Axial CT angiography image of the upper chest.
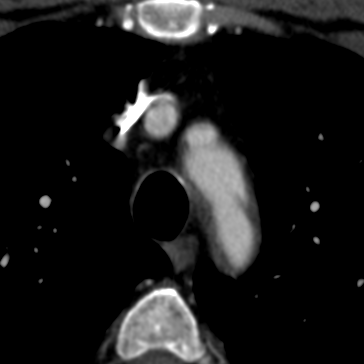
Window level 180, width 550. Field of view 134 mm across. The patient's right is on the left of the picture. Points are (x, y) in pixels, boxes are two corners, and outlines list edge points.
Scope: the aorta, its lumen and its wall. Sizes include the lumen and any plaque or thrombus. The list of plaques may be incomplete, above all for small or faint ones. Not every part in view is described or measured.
FINDINGS
Aortic arch outline (200, 130) (210, 130) (214, 134) (214, 143) (234, 159) (241, 175) (243, 196) (237, 205) (250, 228) (250, 244) (243, 258) (233, 258) (227, 252) (220, 236) (215, 203) (189, 172) (187, 159) (191, 156) (191, 137): no aneurysm, dissection or stenosis, seen along its length, about 16 mm in width.
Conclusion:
No aneurysm, dissection or stenosis here.